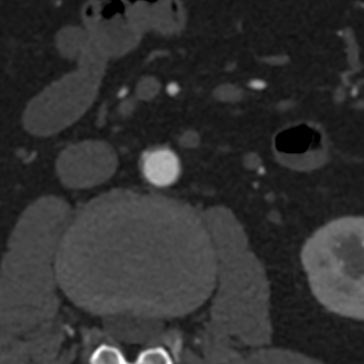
CT angiogram of the abdomen, axial slice.
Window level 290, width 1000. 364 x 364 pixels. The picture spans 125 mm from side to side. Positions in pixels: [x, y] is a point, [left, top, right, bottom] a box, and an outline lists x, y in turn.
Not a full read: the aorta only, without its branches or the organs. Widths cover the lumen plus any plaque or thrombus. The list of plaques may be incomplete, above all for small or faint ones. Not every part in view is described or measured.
Findings:
Abdominal aorta [139, 143, 179, 185]: single lumen, without aneurysm or stenosis, 15 x 14 mm. Contrast-filled lumen: outline [157, 149, 170, 150, 177, 157, 179, 173, 169, 185, 155, 185, 143, 175, 143, 153], about 460 HU.
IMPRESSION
No aneurysm, dissection or stenosis here.